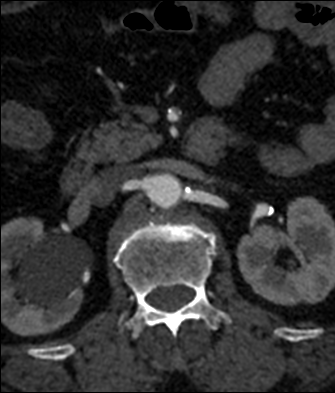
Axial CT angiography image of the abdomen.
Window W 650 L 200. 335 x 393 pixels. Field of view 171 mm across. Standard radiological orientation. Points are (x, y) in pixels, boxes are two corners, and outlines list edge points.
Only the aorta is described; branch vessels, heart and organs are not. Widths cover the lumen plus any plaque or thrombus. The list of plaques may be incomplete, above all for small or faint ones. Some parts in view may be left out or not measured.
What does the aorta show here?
Abdominal aorta (141, 176)-(186, 206): single lumen, without aneurysm or stenosis, about 15 mm wide, cut at a slant.